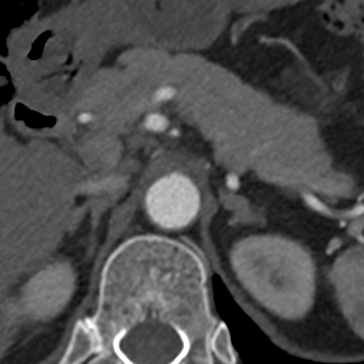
Axial CT angiography image of the aorta.
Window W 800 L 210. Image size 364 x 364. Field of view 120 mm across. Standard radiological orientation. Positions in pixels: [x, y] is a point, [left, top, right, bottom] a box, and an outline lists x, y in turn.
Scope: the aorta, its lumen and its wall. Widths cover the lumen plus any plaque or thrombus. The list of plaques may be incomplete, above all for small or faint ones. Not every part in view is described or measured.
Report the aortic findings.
[{"segment": "aorta", "location": "[146, 177, 197, 227]", "finding": "no aneurysm, dissection or stenosis", "size": "about 17 mm across", "lumen": "near 380 HU"}]